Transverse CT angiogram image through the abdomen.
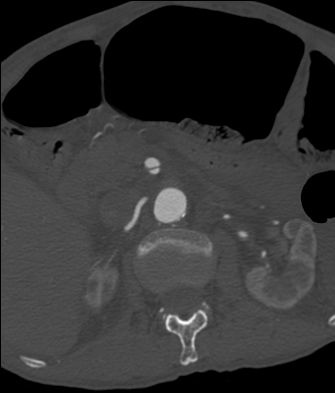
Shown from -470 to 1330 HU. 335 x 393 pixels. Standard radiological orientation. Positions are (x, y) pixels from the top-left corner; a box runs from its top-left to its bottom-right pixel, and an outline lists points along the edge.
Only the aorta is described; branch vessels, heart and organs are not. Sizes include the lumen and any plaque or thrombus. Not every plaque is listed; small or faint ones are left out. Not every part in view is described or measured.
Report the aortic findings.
Abdominal aorta: (153, 187)-(186, 222)
- finding: no aneurysm, dissection or stenosis